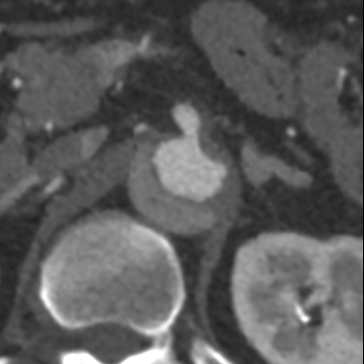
Axial CT angiography image of the aorta.
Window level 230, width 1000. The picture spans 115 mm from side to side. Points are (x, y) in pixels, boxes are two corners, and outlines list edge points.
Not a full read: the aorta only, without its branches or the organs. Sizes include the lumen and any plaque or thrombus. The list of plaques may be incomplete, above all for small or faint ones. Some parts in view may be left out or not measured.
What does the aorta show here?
Aorta: (129, 125)-(236, 232)
- finding: dissection, with two lumens
- size: about 33 mm across
- true lumen: outline (185, 125) (193, 125) (200, 132) (200, 147) (225, 166) (221, 188) (203, 201) (167, 192) (150, 162) (162, 142) (184, 135), on the anterior side
- false lumen: (163, 212), on the right posterior side, near 180 HU
- non-calcified wall material: outline (202, 138) (216, 142) (232, 158) (236, 189) (225, 203) (199, 211) (183, 205) (181, 200) (203, 202) (213, 197) (226, 177) (226, 166) (216, 159) (215, 150) (206, 152) (201, 147), along the left wall